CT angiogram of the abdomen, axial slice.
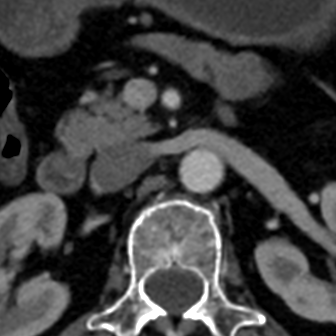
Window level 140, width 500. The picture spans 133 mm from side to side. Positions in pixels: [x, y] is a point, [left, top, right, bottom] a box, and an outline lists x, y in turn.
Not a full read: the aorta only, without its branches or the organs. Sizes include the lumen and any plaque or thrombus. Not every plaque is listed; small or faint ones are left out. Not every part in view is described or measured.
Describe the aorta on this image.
[{"segment": "abdominal aorta", "location": "[180, 148, 223, 191]", "finding": "single lumen, without aneurysm or stenosis", "size": "about 17 mm across"}]